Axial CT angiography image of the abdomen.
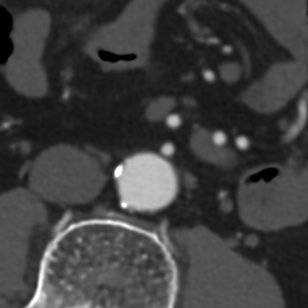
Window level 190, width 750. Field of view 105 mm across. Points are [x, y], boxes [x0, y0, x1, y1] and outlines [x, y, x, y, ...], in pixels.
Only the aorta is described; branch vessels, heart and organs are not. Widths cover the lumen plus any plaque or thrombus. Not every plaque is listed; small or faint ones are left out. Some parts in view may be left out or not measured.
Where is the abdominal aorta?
Outline [135, 154, 156, 154, 174, 168, 178, 189, 174, 197, 157, 210, 132, 210, 120, 202, 114, 170].
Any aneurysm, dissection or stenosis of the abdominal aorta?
Not aneurysmal, dissected or narrowed.
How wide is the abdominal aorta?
22 x 19 mm.
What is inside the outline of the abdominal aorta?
Patent lumen: about 370 HU. Wall calcification: [118, 171], on the right anterior side; [124, 204], on the right posterior side.